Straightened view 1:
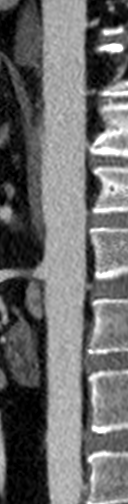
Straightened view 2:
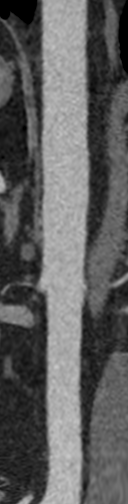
CT angiogram: the aorta straightened along its center line, two perpendicular views.
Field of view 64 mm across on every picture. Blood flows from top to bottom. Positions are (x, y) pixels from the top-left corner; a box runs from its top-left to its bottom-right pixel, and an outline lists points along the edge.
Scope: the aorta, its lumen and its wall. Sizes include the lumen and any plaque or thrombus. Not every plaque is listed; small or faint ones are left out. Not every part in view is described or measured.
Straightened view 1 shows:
Aorta from the descending thoracic part to the abdominal part (38, 0)-(85, 503): normal, greatest width here about 21 mm.
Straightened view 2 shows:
Aorta from the descending thoracic part to the abdominal part (40, 0)-(87, 503): unremarkable, up to about 22 mm wide on this picture.
IMPRESSION
Normal aorta here.